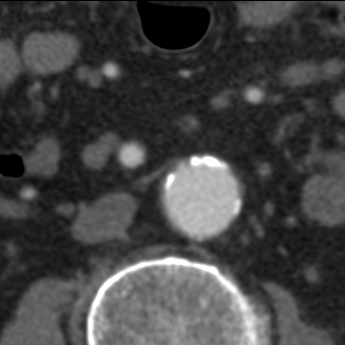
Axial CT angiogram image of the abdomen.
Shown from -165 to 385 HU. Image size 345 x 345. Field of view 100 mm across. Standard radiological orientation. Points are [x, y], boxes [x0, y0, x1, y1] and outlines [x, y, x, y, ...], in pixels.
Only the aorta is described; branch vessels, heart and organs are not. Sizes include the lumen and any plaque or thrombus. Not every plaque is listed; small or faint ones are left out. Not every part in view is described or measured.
Findings:
Abdominal aorta [165, 156, 240, 238]: single lumen, without aneurysm or stenosis, measuring 24 by 22 mm. Wall calcification: [170, 178], along the right anterior wall; [210, 161], along the anterior wall.
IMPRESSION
No aneurysm, dissection or stenosis here. Atherosclerosis, with calcified plaque.